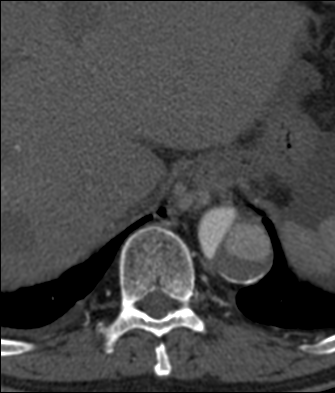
Transverse CT angiogram image through the chest.
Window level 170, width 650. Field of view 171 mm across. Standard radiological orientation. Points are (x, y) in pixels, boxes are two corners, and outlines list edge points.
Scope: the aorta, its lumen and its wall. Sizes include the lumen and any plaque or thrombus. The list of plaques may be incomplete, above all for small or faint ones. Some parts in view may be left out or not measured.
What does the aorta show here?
Descending aorta (199, 206)-(273, 285): dissection, about 34 mm wide, cut at a slant. True lumen: (214, 227), along the right anterior wall, near 230 HU. False lumen: outline (236, 223) (257, 225) (262, 229) (262, 233) (269, 243) (269, 252) (264, 258) (249, 260) (228, 252) (224, 245) (229, 235) (228, 229), on the left side, near 130 HU. Non-calcified wall material: outline (222, 242) (227, 252) (238, 258) (258, 261) (268, 255) (270, 265) (266, 272) (261, 277) (241, 279) (237, 283) (222, 272) (216, 271) (211, 260), on the posterior side; outline (241, 210) (255, 214) (262, 221) (264, 227) (236, 222) (237, 212), on the left anterior side.